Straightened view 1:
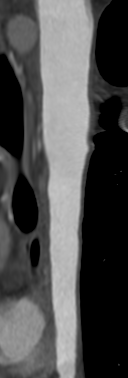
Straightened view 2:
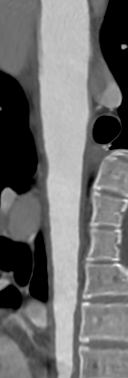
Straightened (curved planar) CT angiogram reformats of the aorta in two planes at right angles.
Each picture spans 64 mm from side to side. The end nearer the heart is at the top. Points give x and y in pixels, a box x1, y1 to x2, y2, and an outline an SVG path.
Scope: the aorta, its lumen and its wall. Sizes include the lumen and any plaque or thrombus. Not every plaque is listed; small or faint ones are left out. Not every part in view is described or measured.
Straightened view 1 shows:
Aorta from the ascending part to the descending thoracic part outline M45 0H84L92 19L86 77L88 147L80 178L76 232V328L72 377H61L56 359L48 195L50 164L43 139L40 71L39 19L40 7Z: single lumen, without aneurysm or stenosis, up to about 26 mm wide on this picture.
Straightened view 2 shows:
Aorta from the ascending part to the descending thoracic part outline M41 0H87L89 20L90 49L86 79L89 113L85 127L86 138L80 175L77 288L72 320L70 377H59L55 351L54 266L47 190L49 168L44 145L39 80Z: single lumen, without aneurysm or stenosis, up to about 25 mm wide on this picture.
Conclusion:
No aneurysm, dissection or stenosis here.